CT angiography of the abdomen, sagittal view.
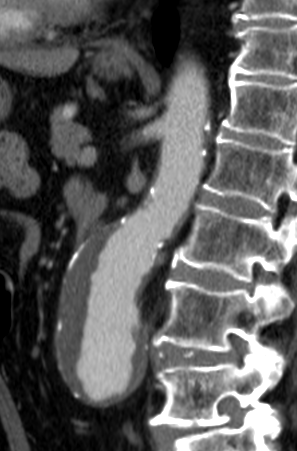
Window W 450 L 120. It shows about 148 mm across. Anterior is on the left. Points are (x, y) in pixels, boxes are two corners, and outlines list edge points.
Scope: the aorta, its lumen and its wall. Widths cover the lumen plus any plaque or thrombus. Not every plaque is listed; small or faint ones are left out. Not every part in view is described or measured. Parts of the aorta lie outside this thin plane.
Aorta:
Aorta from the diaphragm to the abdominal part outline (185, 69) (196, 69) (204, 81) (205, 118) (209, 123) (201, 146) (206, 151) (187, 216) (172, 239) (157, 249) (131, 215) (135, 214) (135, 207) (144, 206) (140, 202) (159, 176) (163, 118) (168, 111) (174, 81): no aneurysm, dissection or stenosis, only partly in this plane. Non-calcified wall material: outline (186, 210) (188, 211) (187, 216) (172, 237) (173, 227), about 70 HU. Calcified plaque: (152, 190); (159, 245); (203, 153); (207, 127).
Abdominal aorta outline (133, 210) (130, 216) (157, 250) (143, 277) (138, 302) (150, 363) (138, 386) (124, 399) (89, 404) (72, 396) (56, 368) (53, 345) (58, 298) (65, 288) (61, 280) (85, 237) (116, 225): aneurysmal dilatation, up to about 45 mm wide on this picture. Patent lumen: outline (128, 217) (152, 242) (155, 251) (148, 257) (152, 265) (141, 276) (133, 297) (138, 324) (131, 331) (135, 349) (130, 358) (128, 383) (120, 394) (116, 392) (95, 400) (84, 390) (77, 375) (88, 316) (90, 278) (98, 267) (98, 256) (108, 238), near 210 HU. Non-calcified wall material: (73, 311); (137, 297). Calcified plaque: (123, 220).
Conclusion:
Aneurysm of the abdominal aorta. Calcified plaque and non-calcified plaque or thrombus.